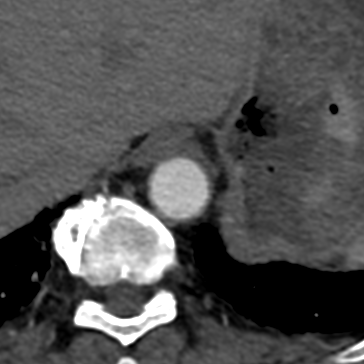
Axial CT angiogram image of the aorta.
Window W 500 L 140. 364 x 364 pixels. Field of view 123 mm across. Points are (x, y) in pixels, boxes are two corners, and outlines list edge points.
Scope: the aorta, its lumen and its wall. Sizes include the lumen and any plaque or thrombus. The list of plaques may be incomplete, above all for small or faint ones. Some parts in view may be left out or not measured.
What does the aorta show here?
Aorta (145, 151)-(214, 220): not aneurysmal, dissected or narrowed, 24 x 23 mm. Patent lumen: outline (178, 159) (195, 165) (206, 182) (204, 201) (187, 216) (180, 216) (178, 210) (166, 214) (161, 209) (165, 203) (153, 199) (152, 183) (157, 170). Non-calcified plaque or thrombus: (191, 157), along the anterior wall, near 70 HU.